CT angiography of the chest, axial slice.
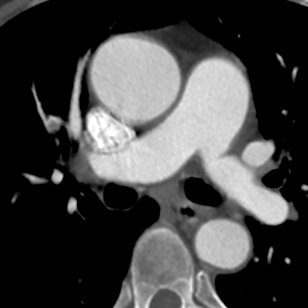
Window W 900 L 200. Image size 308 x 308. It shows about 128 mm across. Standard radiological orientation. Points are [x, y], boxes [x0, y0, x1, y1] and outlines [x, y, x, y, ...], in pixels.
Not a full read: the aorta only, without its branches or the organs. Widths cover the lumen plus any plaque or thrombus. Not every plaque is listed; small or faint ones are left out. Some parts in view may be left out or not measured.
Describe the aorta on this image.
Ascending aorta [92, 37, 180, 121]: borderline calibre; not dissected or narrowed, 38 x 34 mm.
Descending aorta [197, 220, 247, 267]: single lumen, without aneurysm or stenosis, diameter about 21 mm. Contrast-filled lumen: near 430 HU.